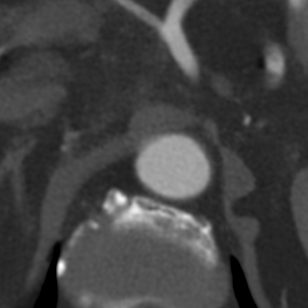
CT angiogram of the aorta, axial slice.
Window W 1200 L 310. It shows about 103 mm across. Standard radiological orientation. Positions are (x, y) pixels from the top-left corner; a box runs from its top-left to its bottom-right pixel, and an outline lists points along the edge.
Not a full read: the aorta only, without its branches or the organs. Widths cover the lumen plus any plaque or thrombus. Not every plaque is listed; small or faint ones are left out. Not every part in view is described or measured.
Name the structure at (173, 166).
Patent lumen of the aorta.
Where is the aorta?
(135, 133)-(211, 199).
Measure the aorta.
Measuring 26 by 22 mm.
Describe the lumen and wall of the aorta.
Patent lumen: near 460 HU.
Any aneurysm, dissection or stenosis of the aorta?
Single lumen, without aneurysm or stenosis.